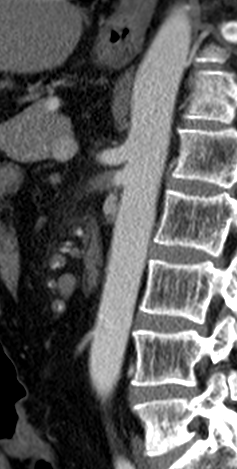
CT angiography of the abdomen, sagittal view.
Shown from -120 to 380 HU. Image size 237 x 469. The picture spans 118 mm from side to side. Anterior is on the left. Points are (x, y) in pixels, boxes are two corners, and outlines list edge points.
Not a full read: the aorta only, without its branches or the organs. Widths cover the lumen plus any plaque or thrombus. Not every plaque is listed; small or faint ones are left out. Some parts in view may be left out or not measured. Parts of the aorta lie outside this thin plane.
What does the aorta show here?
Aorta from the descending thoracic part to the abdominal part outline (181, 5) (187, 7) (188, 15) (188, 62) (175, 92) (154, 219) (118, 377) (111, 390) (101, 394) (90, 372) (90, 335) (97, 325) (124, 190) (115, 182) (115, 173) (126, 163) (116, 161) (116, 148) (131, 130) (132, 90) (140, 66) (165, 21): single lumen, without aneurysm or stenosis, greatest width here about 21 mm.